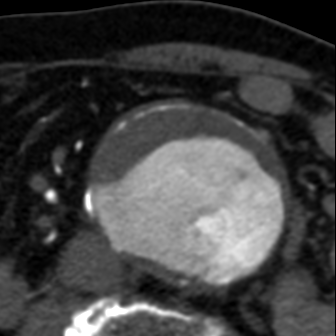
Axial CT angiography image of the abdomen.
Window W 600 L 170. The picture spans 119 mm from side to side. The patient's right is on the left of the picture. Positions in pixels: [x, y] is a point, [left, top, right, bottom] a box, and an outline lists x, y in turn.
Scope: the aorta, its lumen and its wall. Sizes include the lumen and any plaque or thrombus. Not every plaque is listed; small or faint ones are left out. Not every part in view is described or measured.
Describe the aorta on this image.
Abdominal aorta: [83, 98, 284, 286]
- finding: aneurysmal
- size: measuring 72 by 65 mm
- patent lumen: outline [193, 138, 217, 138, 238, 145, 250, 153, 259, 168, 273, 178, 280, 189, 283, 218, 275, 242, 254, 269, 238, 277, 208, 282, 201, 273, 188, 274, 150, 256, 118, 249, 100, 223, 98, 206, 90, 202, 92, 190, 108, 185, 116, 187, 130, 170, 159, 147]
- non-calcified plaque or thrombus: [134, 142], on the right anterior side; [162, 271], on the posterior side
- wall calcification: [88, 204], along the right wall